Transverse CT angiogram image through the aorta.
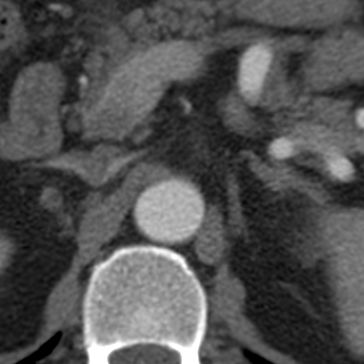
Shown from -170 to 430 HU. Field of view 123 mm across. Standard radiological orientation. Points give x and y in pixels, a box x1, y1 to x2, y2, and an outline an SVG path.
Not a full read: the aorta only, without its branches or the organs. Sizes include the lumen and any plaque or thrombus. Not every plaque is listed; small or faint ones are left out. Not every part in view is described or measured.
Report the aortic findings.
Aorta outline M167 181L187 185L201 201V219L197 227L181 239L151 237L139 225L137 217L141 195Z: single lumen, without aneurysm or stenosis, measuring 22 by 20 mm.